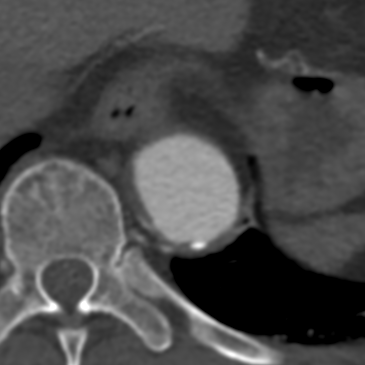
Transverse CT angiography image through the aorta.
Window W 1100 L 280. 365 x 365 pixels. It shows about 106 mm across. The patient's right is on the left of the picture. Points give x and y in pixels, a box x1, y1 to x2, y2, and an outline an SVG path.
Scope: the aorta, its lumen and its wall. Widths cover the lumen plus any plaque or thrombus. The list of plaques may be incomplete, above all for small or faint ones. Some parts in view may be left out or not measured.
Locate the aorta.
x1=128 y1=134 x2=246 y2=253.
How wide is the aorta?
Short axis about 31 mm (oblique cut).
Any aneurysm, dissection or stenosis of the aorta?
Wider than usual; no dissection or stenosis.
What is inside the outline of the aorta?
Patent lumen: (x=168, y=168). Non-calcified plaque or thrombus: outline M130 172L134 173V186L149 217L146 222L139 220L128 198Z, on the right side; (x=183, y=247), on the posterior side; outline M240 182L246 190L242 225L229 242L212 250L210 241L228 231L238 218Z, along the left posterior wall. Calcified plaque: (x=198, y=245), on the posterior side.